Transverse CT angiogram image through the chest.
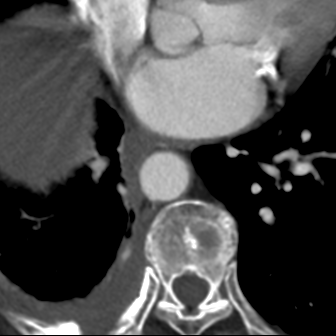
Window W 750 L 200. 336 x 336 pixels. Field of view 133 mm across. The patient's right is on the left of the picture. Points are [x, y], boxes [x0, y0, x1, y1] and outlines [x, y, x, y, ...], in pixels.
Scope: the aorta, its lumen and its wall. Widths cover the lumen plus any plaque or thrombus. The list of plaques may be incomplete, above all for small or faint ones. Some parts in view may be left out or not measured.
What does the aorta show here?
Descending aorta outline [154, 154, 171, 154, 184, 163, 187, 182, 175, 197, 152, 199, 144, 191, 142, 168]: single lumen, without aneurysm or stenosis, about 19 mm across.